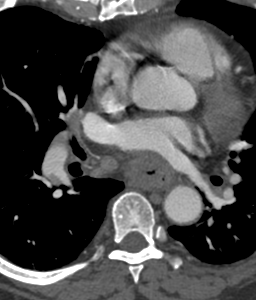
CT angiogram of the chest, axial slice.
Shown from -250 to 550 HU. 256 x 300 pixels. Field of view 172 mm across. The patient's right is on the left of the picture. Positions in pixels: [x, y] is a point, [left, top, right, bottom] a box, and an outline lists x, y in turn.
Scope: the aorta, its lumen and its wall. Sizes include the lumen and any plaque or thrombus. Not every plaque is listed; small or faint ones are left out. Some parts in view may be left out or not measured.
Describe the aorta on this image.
Descending aorta [166, 188, 201, 222]: no aneurysm, dissection or stenosis, about 24 mm across.